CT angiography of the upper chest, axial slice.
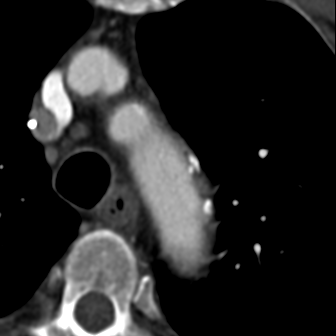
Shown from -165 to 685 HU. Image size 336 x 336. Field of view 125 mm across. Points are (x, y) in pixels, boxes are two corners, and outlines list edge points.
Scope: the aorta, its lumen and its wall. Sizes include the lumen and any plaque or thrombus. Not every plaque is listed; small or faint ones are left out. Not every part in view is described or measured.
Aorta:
Aortic arch outline (135, 103) (143, 103) (156, 112) (181, 137) (184, 148) (195, 159) (208, 182) (217, 209) (217, 245) (208, 270) (198, 278) (177, 274) (160, 254) (162, 230) (157, 218) (130, 164) (108, 137) (108, 119): not aneurysmal, dissected or narrowed, seen along its length, about 23 mm in width. Lumen: outline (119, 112) (126, 122) (132, 116) (145, 112) (150, 117) (150, 123) (183, 157) (200, 200) (200, 212) (197, 214) (200, 219) (199, 246) (192, 257) (184, 256) (164, 242) (157, 218) (142, 193) (131, 164) (133, 149) (125, 141) (115, 139) (110, 132) (110, 126) (117, 120). Non-calcified wall material: outline (114, 139) (128, 144) (132, 149) (129, 162) (112, 143); outline (213, 207) (217, 209) (217, 245) (208, 270) (198, 278) (177, 274) (160, 254) (160, 243) (191, 259) (200, 246) (201, 219) (207, 221); outline (196, 166) (209, 187) (209, 193) (201, 198) (192, 183) (192, 172). Calcified plaque: (192, 161); (207, 204).
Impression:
No aneurysm, dissection or stenosis here. Atherosclerosis, with calcified plaque and non-calcified plaque or thrombus.